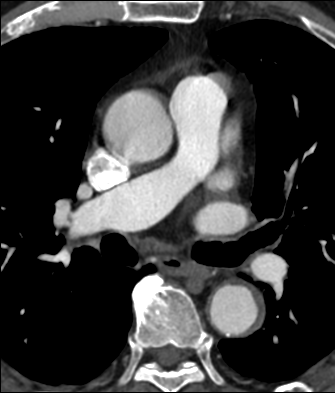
Axial CT angiogram image of the chest.
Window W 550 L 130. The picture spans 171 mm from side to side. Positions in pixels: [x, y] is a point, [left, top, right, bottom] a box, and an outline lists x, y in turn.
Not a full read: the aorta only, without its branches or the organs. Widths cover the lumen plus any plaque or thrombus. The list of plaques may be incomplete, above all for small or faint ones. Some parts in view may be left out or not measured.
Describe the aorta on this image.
Ascending aorta [106, 92, 171, 160]: slightly wide (borderline), with no dissection or stenosis, measuring 36 by 33 mm.
Descending thoracic aorta [206, 279, 265, 336]: not aneurysmal, dissected or narrowed, diameter about 30 mm. Patent lumen: [233, 310], near 250 HU. Non-calcified plaque or thrombus: [260, 304], on the left anterior side. Calcified plaque: [228, 334], along the posterior wall.